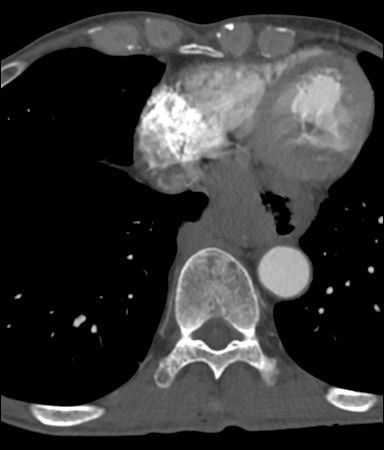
CT angiography of the chest, axial slice.
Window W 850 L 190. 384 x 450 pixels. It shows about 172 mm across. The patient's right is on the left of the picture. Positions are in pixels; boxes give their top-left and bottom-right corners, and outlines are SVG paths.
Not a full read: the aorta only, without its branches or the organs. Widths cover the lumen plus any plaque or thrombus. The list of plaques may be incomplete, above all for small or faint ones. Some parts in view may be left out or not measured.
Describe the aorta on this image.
Descending aorta x1=258 y1=246 x2=311 y2=297: not aneurysmal, dissected or narrowed, measuring 24 by 23 mm.